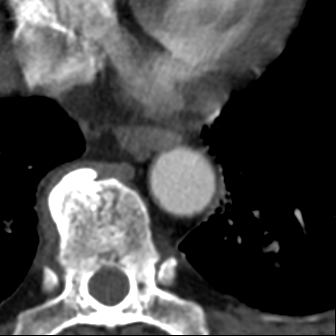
CT angiogram of the chest, axial slice.
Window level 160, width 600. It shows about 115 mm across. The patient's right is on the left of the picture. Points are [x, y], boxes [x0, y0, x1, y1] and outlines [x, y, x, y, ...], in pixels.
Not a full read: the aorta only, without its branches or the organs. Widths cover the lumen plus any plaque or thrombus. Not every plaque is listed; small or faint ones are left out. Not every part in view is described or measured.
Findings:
Descending aorta outline [179, 145, 191, 145, 205, 151, 215, 161, 221, 175, 221, 187, 215, 201, 205, 211, 191, 217, 179, 217, 165, 211, 155, 201, 149, 187, 149, 175, 155, 161, 165, 151]: single lumen, without aneurysm or stenosis, measuring 25 by 24 mm. Contrast-filled lumen: [182, 181]. Non-calcified wall material: outline [201, 151, 205, 151, 219, 169, 221, 187, 217, 196, 212, 195, 214, 177, 200, 157], along the left wall.
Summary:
No aneurysm, dissection or stenosis here. Atherosclerosis, with non-calcified plaque or thrombus.